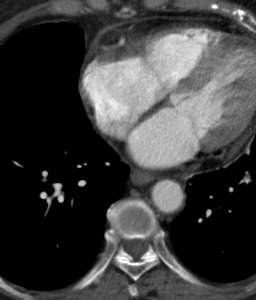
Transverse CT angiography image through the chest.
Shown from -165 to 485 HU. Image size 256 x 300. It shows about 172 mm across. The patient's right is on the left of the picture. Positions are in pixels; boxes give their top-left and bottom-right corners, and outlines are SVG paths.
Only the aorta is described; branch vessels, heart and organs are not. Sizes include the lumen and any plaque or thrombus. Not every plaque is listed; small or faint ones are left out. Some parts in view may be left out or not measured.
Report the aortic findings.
Descending aorta: x1=154 y1=181 x2=180 y2=210
- finding: no aneurysm, dissection or stenosis
- size: measuring 20 by 18 mm